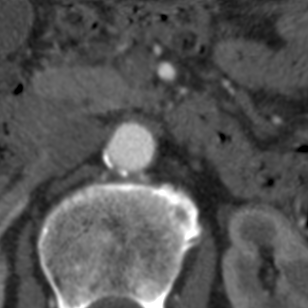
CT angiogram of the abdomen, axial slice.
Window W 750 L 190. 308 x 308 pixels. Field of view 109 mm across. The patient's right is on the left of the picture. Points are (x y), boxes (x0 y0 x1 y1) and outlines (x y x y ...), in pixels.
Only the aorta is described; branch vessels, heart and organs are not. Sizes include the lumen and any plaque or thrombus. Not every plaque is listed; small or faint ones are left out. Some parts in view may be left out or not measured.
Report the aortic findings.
Abdominal aorta outline (128 118 149 122 163 141 159 162 140 176 123 176 103 160 109 132): single lumen, without aneurysm or stenosis, 22 x 20 mm. Patent lumen: outline (123 124 142 126 151 135 153 151 142 168 120 173 118 166 109 162 105 149), near 360 HU. Non-calcified plaque or thrombus: (158 149), on the left side. Wall calcification: (106 158), along the right posterior wall.